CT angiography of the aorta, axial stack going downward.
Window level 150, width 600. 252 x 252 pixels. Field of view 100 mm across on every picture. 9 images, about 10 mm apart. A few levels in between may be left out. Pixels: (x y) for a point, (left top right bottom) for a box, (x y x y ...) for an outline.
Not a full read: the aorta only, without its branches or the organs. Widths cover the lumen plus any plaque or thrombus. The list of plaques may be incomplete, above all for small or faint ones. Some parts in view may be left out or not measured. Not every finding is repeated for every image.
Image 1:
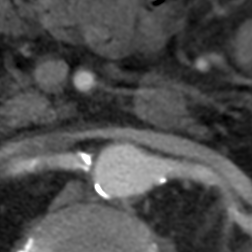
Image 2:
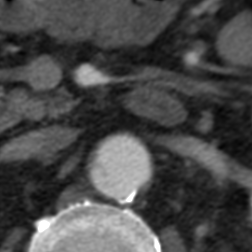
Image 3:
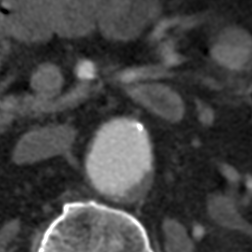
Image 2. Abdominal aorta (88 130 153 204): wider than usual, 28 x 25 mm. Patent lumen: (120 163). Wall calcification: (129 199), along the posterior wall.
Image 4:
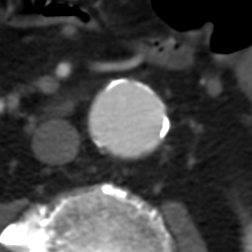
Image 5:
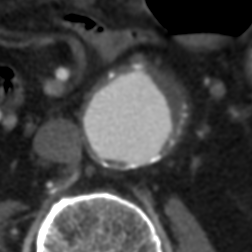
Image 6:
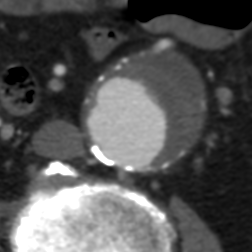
Image 6. Abdominal aorta (81 49 205 171): aneurysmal dilatation, 51 x 47 mm. Patent lumen: (128 122), on the right posterior side. Non-calcified plaque or thrombus: (90 98), on the right side; (170 81), on the left anterior side. Wall calcification: (98 154), on the right posterior side.
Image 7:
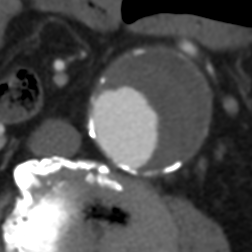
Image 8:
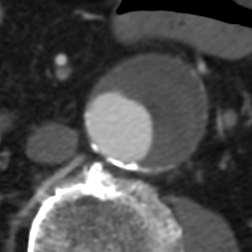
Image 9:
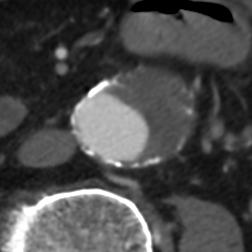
Image 9. Abdominal aorta (66 71 192 163): aneurysmal, short axis about 37 mm (oblique cut). Patent lumen: (112 128), on the right posterior side. Non-calcified plaque or thrombus: (154 96), along the left anterior wall. Wall calcification: (93 91), on the right side.
Summary:
Aneurysm of the abdominal aorta, seen from images 4 to 9, widest on image 7 (short axis about 49 mm). Calcified plaque and non-calcified plaque or thrombus.